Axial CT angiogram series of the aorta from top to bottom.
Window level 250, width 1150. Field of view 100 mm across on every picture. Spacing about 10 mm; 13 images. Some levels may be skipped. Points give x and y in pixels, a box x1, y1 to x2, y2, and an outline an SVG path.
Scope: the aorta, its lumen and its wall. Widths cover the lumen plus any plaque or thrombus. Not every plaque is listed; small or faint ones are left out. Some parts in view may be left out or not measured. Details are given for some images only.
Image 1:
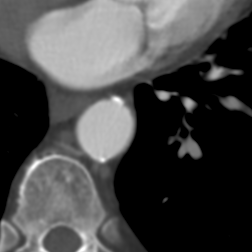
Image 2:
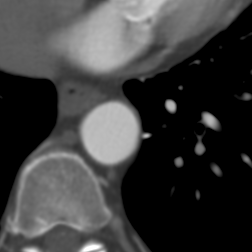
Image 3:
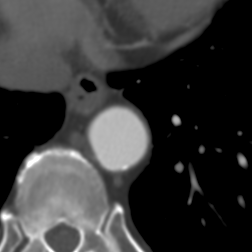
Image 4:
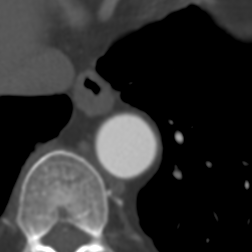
Image 1. Descending thoracic aorta x1=77 y1=99 x2=133 y2=155: not aneurysmal, dissected or narrowed, 24 x 22 mm.
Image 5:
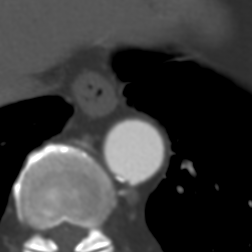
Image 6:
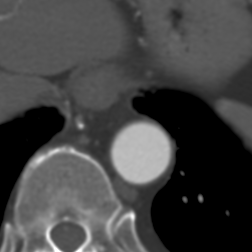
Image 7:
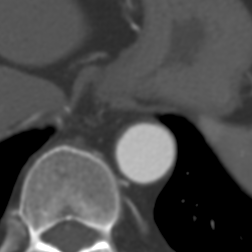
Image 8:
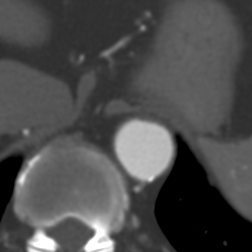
Image 8. Aorta x1=114 y1=119 x2=172 y2=179: not aneurysmal, dissected or narrowed, measuring 24 by 23 mm.
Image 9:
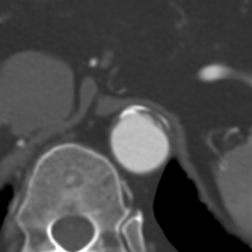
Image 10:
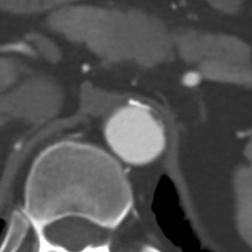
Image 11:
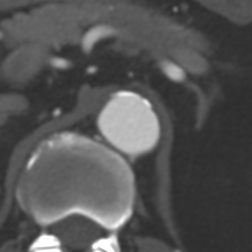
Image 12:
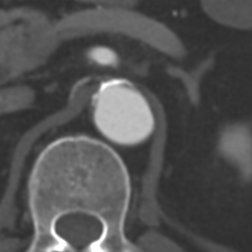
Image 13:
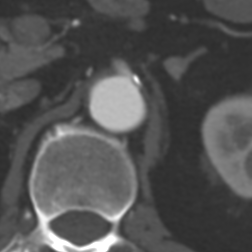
Image 9. Aorta x1=111 y1=116 x2=167 y2=172: no aneurysm, dissection or stenosis, 24 x 22 mm.
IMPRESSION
No aneurysm, dissection or stenosis on these images.